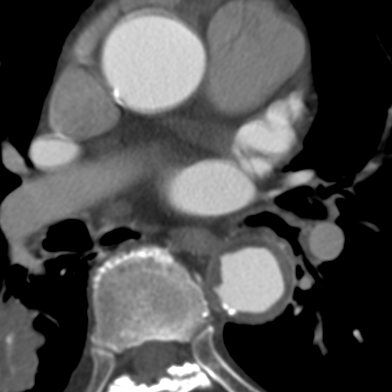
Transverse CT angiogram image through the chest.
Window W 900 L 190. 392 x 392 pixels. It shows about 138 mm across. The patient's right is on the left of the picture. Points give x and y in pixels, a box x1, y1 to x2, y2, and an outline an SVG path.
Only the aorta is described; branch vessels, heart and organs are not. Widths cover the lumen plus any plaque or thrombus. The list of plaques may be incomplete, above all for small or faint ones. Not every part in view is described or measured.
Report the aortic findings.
Proximal ascending aorta outline M137 18L173 19L200 42L202 72L199 80L183 98L172 104L141 108L122 100L106 102L102 98V89L108 81L104 69L106 41L122 23Z: no aneurysm, dissection or stenosis, about 34 mm across. Patent lumen: about 470 HU.
Descending thoracic aorta outline M240 240H259L272 246L288 269V289L280 306L259 318H233L217 302L211 289V269L217 256Z: no aneurysm, dissection or stenosis, about 28 mm across. Patent lumen: outline M246 248L267 250L275 258L282 277L280 297L261 312L232 308L222 302L216 292L222 283V256Z, near 450 HU. Non-calcified plaque or thrombus: (x=216, y=276), on the right side; (x=238, y=246), on the anterior side; (x=283, y=268), on the left anterior side. Wall calcification: (x=231, y=311), on the right posterior side.